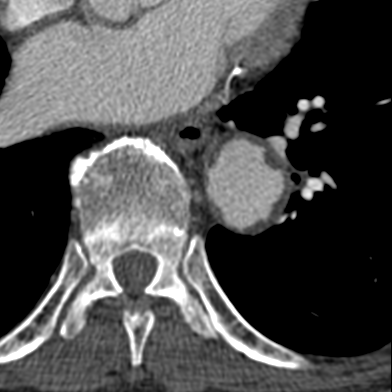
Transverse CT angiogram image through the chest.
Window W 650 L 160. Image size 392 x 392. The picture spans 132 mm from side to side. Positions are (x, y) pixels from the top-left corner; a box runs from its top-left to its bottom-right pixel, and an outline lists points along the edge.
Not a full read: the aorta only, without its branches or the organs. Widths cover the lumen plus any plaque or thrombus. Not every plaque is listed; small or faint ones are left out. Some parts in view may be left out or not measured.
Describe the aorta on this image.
[{"segment": "descending thoracic aorta", "location": "(207, 141)-(283, 230)", "finding": "not aneurysmal, dissected or narrowed", "size": "diameter about 28 mm", "patent lumen": "outline (233, 141) (247, 141) (261, 147) (260, 164) (278, 171) (283, 185) (269, 206) (267, 216) (241, 228) (224, 219) (222, 209) (208, 191) (209, 170) (217, 167) (220, 152)", "non-calcified wall material": "(271, 161), on the left anterior side; outline (277, 199) (281, 200) (277, 216) (267, 226) (251, 230) (250, 225) (268, 216) (270, 206), on the left posterior side"}]